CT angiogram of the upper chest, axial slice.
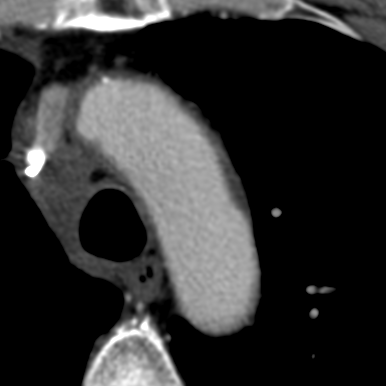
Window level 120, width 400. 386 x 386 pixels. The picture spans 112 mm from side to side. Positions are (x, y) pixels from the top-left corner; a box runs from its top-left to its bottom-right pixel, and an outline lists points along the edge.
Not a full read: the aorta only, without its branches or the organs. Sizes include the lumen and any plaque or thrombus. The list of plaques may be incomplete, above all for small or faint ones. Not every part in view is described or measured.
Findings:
Aortic arch outline (108, 69) (125, 69) (178, 94) (220, 141) (236, 171) (259, 247) (261, 288) (254, 311) (233, 330) (205, 330) (177, 307) (156, 228) (129, 178) (86, 153) (73, 138) (71, 111) (78, 87): not aneurysmal, dissected or narrowed, cut lengthwise, about 28 mm wide. Lumen: near 180 HU. Non-calcified wall material: outline (96, 74) (100, 81) (77, 104) (77, 132) (116, 154) (128, 166) (126, 173) (86, 153) (71, 132) (78, 87); outline (177, 95) (201, 117) (201, 123) (179, 108) (174, 99); outline (204, 127) (220, 141) (236, 171) (245, 200) (243, 212) (230, 199) (216, 150) (202, 134).
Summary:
No aneurysm, dissection or stenosis here. Atherosclerosis, with non-calcified plaque or thrombus.